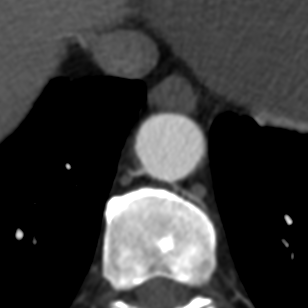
CT angiogram of the chest, axial slice.
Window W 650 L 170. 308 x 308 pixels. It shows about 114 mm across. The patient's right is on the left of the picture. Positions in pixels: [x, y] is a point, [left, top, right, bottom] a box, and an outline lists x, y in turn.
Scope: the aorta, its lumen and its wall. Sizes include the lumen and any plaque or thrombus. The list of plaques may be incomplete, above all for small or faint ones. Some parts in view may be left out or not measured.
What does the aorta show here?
Descending aorta: [137, 115, 201, 180]
- finding: normal
- size: 24 x 24 mm